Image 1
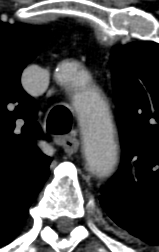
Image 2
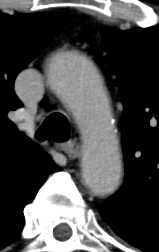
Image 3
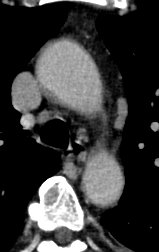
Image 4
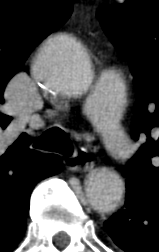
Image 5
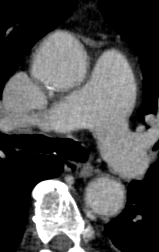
CT of the aorta, axial stack going downward.
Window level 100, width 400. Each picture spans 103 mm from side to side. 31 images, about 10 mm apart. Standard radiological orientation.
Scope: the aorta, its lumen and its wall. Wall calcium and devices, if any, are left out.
Images 1-5 pass through the ascending aorta, aortic arch and descending aorta.
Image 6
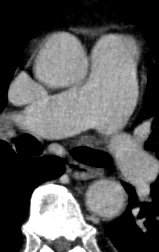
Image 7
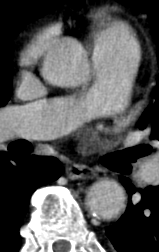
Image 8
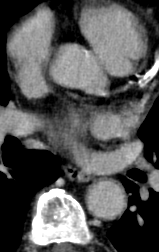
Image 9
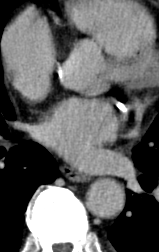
Images 6-9 pass through the ascending aorta and descending aorta.
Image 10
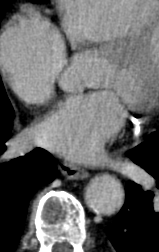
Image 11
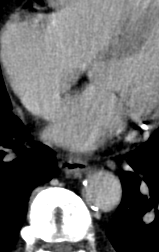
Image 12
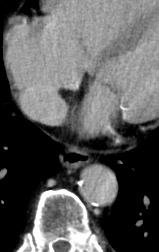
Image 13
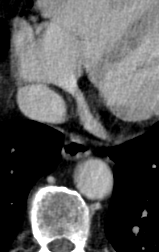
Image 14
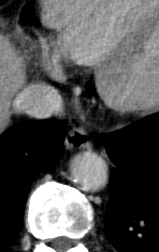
Images 10 to 14: proximal ascending aorta and descending aorta.
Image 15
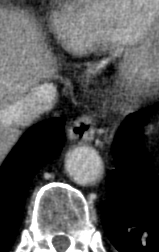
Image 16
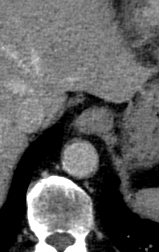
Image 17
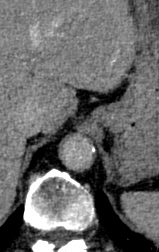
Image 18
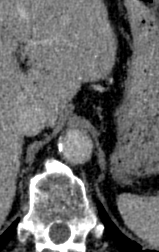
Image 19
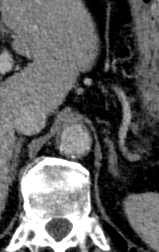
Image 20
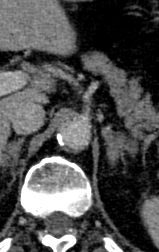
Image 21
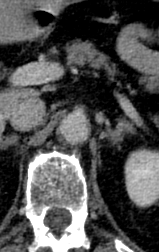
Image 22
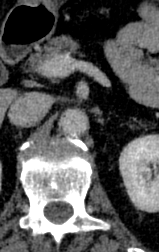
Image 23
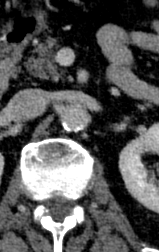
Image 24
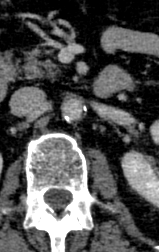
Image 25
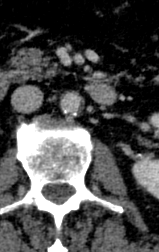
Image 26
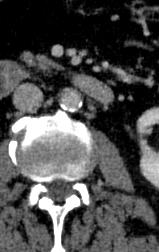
Images 24 to 26: abdominal aorta.
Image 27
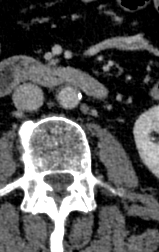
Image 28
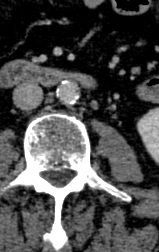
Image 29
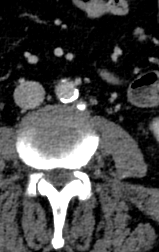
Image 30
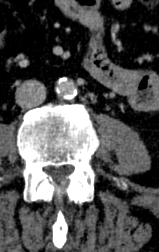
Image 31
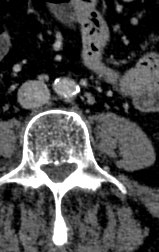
Images 27 to 31: abdominal aorta and aortic bifurcation.
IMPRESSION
Contrast-enhanced, venous phase. Attenuation in the aorta is near 150 HU. No significant aortic disease.